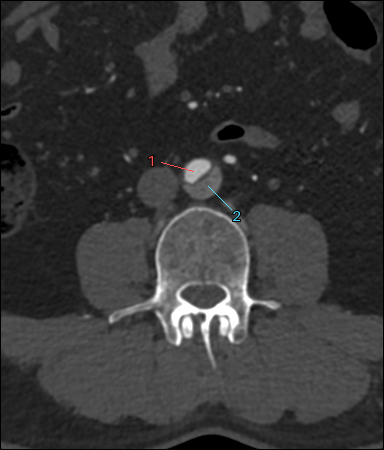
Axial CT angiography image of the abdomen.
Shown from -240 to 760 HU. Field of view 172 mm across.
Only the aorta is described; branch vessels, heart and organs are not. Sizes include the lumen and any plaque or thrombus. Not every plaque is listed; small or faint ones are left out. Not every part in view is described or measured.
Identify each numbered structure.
1. True lumen of the abdominal aorta.
2. False lumen of the abdominal aorta.
Dissection of the abdominal aorta.